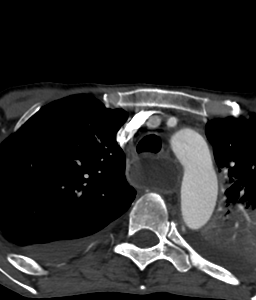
Axial CT angiogram image of the upper chest.
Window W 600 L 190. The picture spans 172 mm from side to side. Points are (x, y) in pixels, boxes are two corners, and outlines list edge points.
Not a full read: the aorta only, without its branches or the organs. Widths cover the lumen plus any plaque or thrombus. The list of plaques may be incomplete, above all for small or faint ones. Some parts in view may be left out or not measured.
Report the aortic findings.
Aortic arch (171, 129)-(217, 228): no aneurysm, dissection or stenosis, seen along its length, about 24 mm in width. Lumen: near 300 HU.